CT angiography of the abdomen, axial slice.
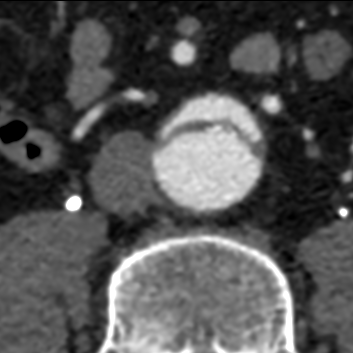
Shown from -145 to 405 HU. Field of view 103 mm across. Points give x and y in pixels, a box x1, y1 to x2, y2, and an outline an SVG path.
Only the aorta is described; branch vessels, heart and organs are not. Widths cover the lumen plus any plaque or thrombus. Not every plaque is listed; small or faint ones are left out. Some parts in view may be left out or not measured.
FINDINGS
Abdominal aorta x1=156 y1=97 x2=258 y2=208: dissection, with two lumens, measuring 34 by 29 mm. True lumen: outline M206 97L234 101L254 123L256 139H250L248 132L223 116L172 125V120L191 101Z, along the anterior wall, about 300 HU. False lumen: outline M209 129L235 133L258 161V176L225 206L195 208L182 204L163 188L156 174V154L174 143L196 147L199 134Z, on the posterior side, about 300 HU.
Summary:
Dissection of the abdominal aorta.